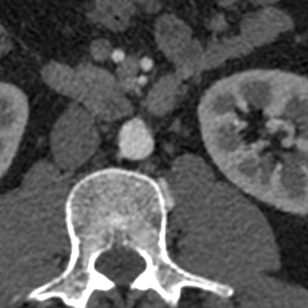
Axial CT angiogram image of the abdomen.
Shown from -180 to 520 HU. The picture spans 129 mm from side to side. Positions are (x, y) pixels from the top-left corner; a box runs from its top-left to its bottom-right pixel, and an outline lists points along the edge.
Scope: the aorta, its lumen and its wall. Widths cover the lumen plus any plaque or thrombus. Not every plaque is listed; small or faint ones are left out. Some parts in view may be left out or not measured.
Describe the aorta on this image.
Abdominal aorta (121, 121)-(151, 157): unremarkable, measuring 16 by 13 mm.